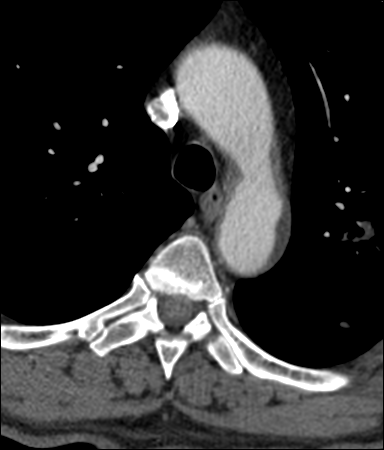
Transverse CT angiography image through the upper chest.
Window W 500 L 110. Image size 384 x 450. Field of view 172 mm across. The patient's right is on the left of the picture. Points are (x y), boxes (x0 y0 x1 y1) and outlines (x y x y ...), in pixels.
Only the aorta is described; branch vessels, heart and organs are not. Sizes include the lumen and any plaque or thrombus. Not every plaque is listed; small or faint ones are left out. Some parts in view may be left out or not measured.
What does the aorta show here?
Aortic arch outline (207 41 232 44 249 58 279 124 279 142 287 171 288 244 275 261 254 273 231 272 221 263 218 250 218 228 228 191 239 177 239 167 177 105 174 95 174 74 180 59 195 45): mildly dilated, seen along its length, about 36 mm in width. Non-calcified wall material: (279 160); (282 235).